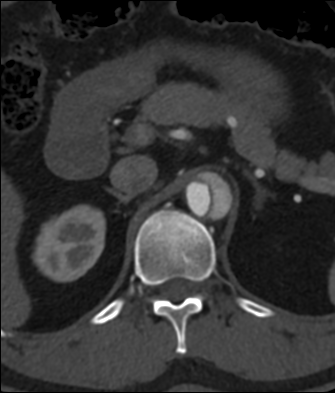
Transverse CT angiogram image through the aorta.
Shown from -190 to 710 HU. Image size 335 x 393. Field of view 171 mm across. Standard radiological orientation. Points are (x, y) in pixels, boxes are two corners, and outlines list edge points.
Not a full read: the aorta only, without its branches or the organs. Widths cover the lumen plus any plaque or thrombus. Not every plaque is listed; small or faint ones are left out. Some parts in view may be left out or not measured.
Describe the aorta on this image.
[{"segment": "aorta", "location": "(186, 173)-(230, 218)", "finding": "dissection, with two lumens", "size": "about 23 mm across", "true lumen": "(199, 201), along the right wall", "false lumen": "(221, 200), on the left side, near 270 HU"}]